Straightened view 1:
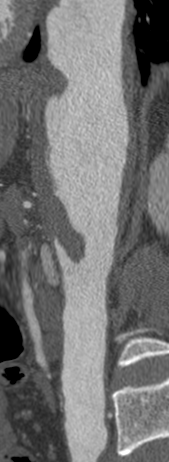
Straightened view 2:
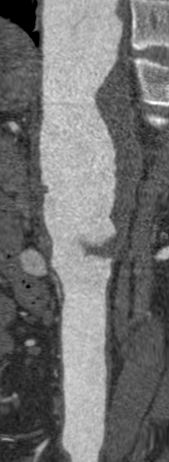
Straightened (curved planar) CT angiogram reformats of the aorta in two planes at right angles.
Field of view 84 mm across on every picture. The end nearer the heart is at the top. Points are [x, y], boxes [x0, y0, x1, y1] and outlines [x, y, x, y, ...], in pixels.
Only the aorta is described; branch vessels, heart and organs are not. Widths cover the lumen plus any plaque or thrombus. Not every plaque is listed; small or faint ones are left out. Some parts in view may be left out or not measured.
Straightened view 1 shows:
Aorta from the descending thoracic part to the abdominal part [33, 0, 133, 283]: aneurysm, up to about 48 mm wide on this picture. Contrast-filled lumen: outline [60, 0, 124, 0, 119, 64, 128, 140, 113, 257, 104, 282, 67, 278, 55, 246, 62, 247, 76, 264, 85, 256, 86, 241, 56, 195, 46, 152, 50, 149, 48, 102, 59, 99, 69, 84, 48, 52, 47, 16]. Non-calcified wall material: [55, 77]; [61, 230]; [125, 184].
Abdominal aorta [62, 277, 106, 461]: not aneurysmal, dissected or narrowed, greatest width here about 21 mm.
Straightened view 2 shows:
Aorta from the descending thoracic part to the abdominal part [34, 0, 135, 286]: aneurysmal, greatest width here about 48 mm. Contrast-filled lumen: [83, 34]. Non-calcified wall material: [41, 190]; [108, 105].
Abdominal aorta [60, 276, 106, 461]: not aneurysmal, dissected or narrowed, up to about 21 mm wide on this picture.
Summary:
Aneurysm of the descending aorta and abdominal aorta. Non-calcified plaque or thrombus.